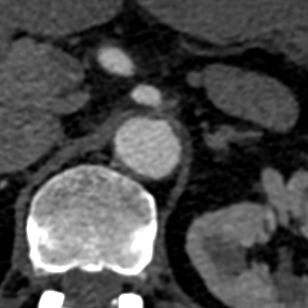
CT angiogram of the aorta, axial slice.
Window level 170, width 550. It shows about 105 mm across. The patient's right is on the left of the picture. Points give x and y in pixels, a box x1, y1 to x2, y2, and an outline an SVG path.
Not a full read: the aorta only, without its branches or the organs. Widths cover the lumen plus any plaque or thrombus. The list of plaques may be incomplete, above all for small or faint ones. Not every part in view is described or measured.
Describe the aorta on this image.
Aorta outline M132 120L164 122L170 128L178 144V159L163 174L152 176L138 172L118 154L116 136Z: no aneurysm, dissection or stenosis, 22 x 18 mm.